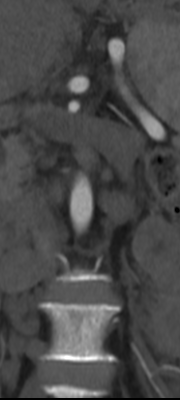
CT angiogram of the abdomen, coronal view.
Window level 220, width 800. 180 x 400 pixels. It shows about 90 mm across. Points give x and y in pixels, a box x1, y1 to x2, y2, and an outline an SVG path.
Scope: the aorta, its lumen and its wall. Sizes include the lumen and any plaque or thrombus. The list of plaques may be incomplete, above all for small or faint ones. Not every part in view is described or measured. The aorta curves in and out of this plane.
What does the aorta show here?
[{"segment": "abdominal aorta", "location": "x1=70 y1=175 x2=91 y2=227", "finding": "not aneurysmal, dissected or narrowed", "size": "up to about 10 mm wide on this picture"}]